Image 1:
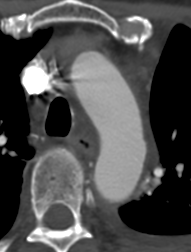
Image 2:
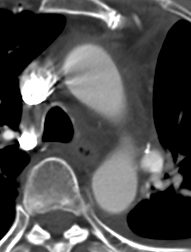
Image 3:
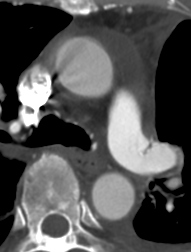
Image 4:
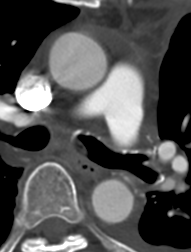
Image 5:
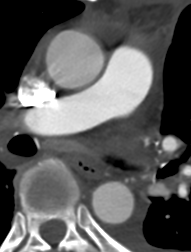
Consecutive axial CT angiogram images running from head to feet.
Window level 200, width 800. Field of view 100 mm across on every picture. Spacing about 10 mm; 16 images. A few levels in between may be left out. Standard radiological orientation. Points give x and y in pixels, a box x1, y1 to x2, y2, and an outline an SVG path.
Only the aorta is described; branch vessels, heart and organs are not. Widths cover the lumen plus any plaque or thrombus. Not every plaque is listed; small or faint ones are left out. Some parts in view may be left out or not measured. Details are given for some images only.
Image 3. Ascending aorta outline M79 38L87 39L97 45L110 62L109 86L98 94L75 92L61 81V70L57 66L58 52L66 43Z: no aneurysm, dissection or stenosis, measuring 32 by 26 mm. Descending thoracic aorta outline M109 175L122 177L132 189V202L119 217L102 215L94 204L95 184L102 177Z: unremarkable, 23 x 21 mm.
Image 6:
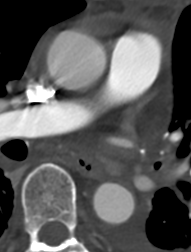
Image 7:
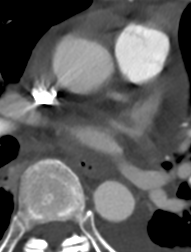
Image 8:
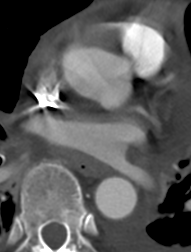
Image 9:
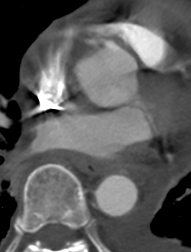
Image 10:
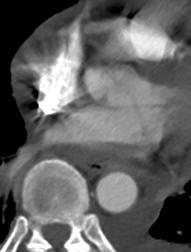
Image 7. Ascending aorta outline M65 38H79L98 44L109 56L111 62L109 75L86 90H73L68 85H61L53 71V60L57 47Z: not aneurysmal, dissected or narrowed, diameter about 29 mm. Descending thoracic aorta outline M106 182L122 186L132 197V209L124 217L108 218L103 216L95 206V192Z: normal, diameter about 20 mm.
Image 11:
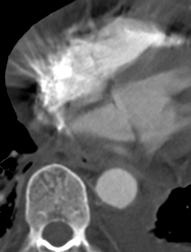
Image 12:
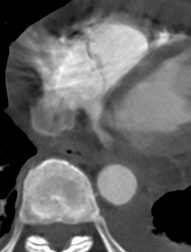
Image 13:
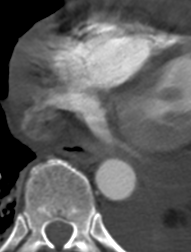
Image 13. Descending thoracic aorta outline M107 161L125 163L132 171L133 186L121 198H112L99 187L98 171Z: normal, measuring 20 by 19 mm.
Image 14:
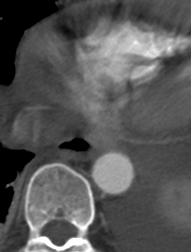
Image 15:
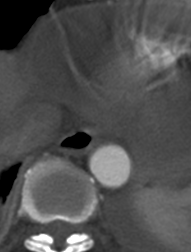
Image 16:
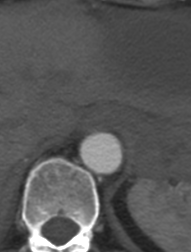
Image 16. Aorta outline M97 135H110L119 145V162L110 171L94 170L81 155L83 144L92 136Z: normal, 21 x 19 mm.
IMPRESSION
No aneurysm, dissection or stenosis on these images.